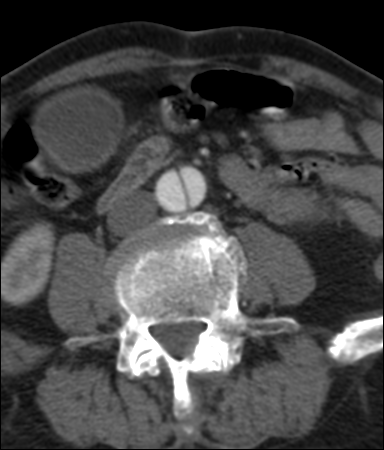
Axial CT angiography image of the abdomen.
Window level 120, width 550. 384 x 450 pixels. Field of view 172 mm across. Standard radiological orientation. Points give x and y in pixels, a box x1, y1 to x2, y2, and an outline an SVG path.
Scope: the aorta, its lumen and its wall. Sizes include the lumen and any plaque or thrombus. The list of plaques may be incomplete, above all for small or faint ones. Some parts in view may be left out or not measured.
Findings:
Abdominal aorta outline M183 170H193L198 174L203 183V192L195 203L183 209H168L159 200L158 184L167 174H177Z: dissection, with two lumens, measuring 22 by 17 mm. True lumen: outline M167 174L177 177L183 195V209H168L159 200L158 184Z, along the right wall. False lumen: outline M184 170L195 171L203 183V192L195 203H191L188 185L183 177Z, on the left side, about 240 HU.
Impression:
Dissection of the abdominal aorta.